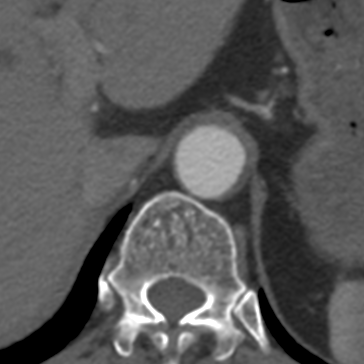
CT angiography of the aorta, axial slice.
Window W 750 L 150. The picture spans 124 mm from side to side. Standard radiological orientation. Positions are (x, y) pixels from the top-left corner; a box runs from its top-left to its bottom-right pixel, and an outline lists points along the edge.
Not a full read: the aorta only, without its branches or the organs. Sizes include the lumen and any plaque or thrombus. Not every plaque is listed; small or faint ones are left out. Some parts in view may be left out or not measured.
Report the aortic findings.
Aorta: (178, 128)-(242, 195)
- finding: not aneurysmal, dissected or narrowed
- size: diameter about 23 mm